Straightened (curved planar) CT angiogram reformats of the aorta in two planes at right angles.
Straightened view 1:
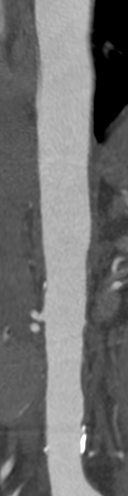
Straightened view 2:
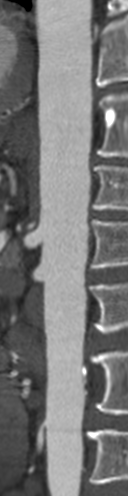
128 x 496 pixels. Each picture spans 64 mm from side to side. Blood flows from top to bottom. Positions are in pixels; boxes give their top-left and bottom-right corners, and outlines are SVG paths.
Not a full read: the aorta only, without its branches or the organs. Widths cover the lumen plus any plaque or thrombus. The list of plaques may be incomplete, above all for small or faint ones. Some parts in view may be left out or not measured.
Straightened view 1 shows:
Aorta from the descending thoracic part to the abdominal part outline M37 0H94L86 54L89 227L78 378L86 445L79 465L99 495H53L45 452L49 427L42 383L48 356L42 316L48 270L38 168Z: single lumen, without aneurysm or stenosis, up to about 26 mm wide on this picture. Wall calcification: (x=46, y=449); (x=83, y=440).
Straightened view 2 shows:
Aorta from the descending thoracic part to the abdominal part outline M36 0H91L88 20L90 130L86 154L89 179L80 363L87 368L88 383L79 428L83 448L77 495H52L48 481L46 288L37 272L43 260L44 242L37 239L35 233L40 228L43 207L41 47Z: not aneurysmal, dissected or narrowed, greatest width here about 26 mm. Wall calcification: (x=84, y=371).
Summary:
No aneurysm, dissection or stenosis here. Calcified plaque.